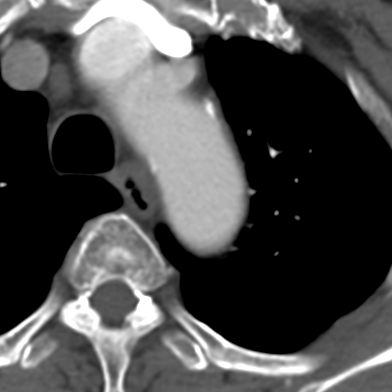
Axial CT angiogram image of the upper chest.
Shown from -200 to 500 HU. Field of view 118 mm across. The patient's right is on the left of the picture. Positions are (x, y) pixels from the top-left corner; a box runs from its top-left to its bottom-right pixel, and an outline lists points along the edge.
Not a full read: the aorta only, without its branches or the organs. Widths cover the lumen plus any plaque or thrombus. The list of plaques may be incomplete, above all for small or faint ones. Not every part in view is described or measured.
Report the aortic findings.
Aortic arch: outline (102, 74) (175, 76) (191, 92) (221, 108) (239, 151) (248, 189) (248, 209) (239, 222) (237, 235) (222, 250) (194, 254) (175, 233) (146, 159) (133, 147) (97, 88) (97, 79)
- finding: single lumen, without aneurysm or stenosis
- size: seen along its length, about 26 mm in width
- patent lumen: about 300 HU
- wall calcification: (209, 109)